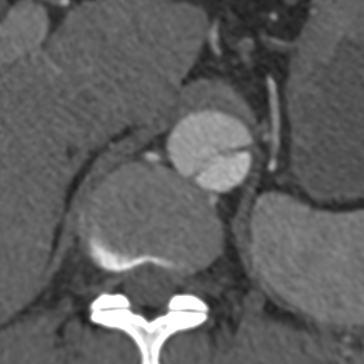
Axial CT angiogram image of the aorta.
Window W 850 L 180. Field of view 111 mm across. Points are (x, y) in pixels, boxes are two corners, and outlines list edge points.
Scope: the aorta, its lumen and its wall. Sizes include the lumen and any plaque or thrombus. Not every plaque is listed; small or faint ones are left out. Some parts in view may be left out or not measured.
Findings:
Aorta outline (199, 112) (220, 112) (237, 121) (249, 135) (246, 148) (249, 167) (244, 177) (226, 190) (204, 188) (193, 177) (184, 175) (170, 156) (173, 132) (184, 119): dissection, measuring 26 by 23 mm. True lumen: outline (237, 152) (249, 155) (249, 167) (237, 183) (226, 190) (211, 190) (197, 181) (199, 172) (216, 155) (233, 156), on the left posterior side, near 320 HU. False lumen: (195, 139), on the right anterior side, near 250 HU.
Conclusion:
Dissection of the aorta.